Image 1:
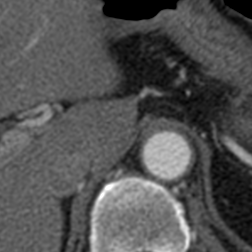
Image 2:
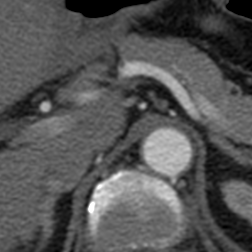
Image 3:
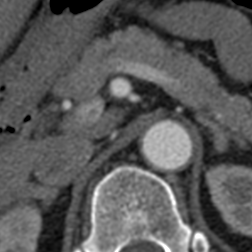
Consecutive axial CT angiography images running from head to feet.
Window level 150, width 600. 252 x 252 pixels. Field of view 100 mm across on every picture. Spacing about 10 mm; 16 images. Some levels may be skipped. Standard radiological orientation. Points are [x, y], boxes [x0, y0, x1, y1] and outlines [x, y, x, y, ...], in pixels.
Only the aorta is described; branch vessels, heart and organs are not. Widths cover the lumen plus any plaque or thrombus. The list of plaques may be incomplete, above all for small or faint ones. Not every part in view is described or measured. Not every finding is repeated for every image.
Image 3. Aorta [144, 122, 190, 168]: single lumen, without aneurysm or stenosis, 19 x 18 mm.
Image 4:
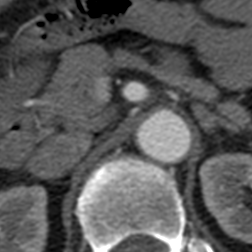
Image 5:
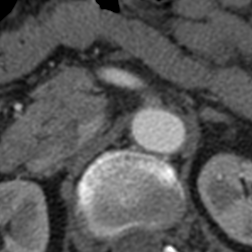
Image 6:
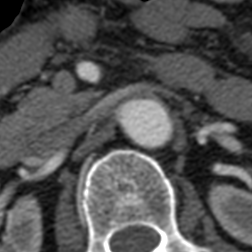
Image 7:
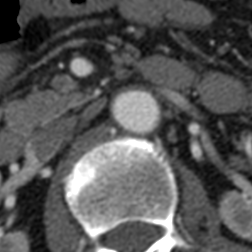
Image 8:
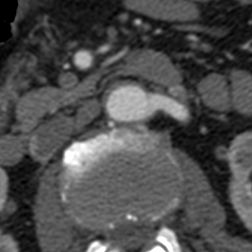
Image 6. Aorta [120, 100, 170, 146]: not aneurysmal, dissected or narrowed, short axis about 17 mm (oblique cut).
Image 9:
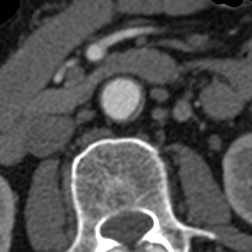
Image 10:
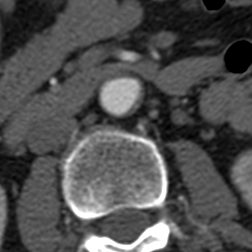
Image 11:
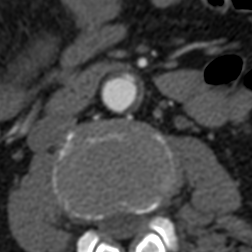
Image 9. Abdominal aorta [103, 80, 144, 117]: no aneurysm, dissection or stenosis, measuring 17 by 15 mm. Non-calcified wall material: [141, 104], along the left wall.
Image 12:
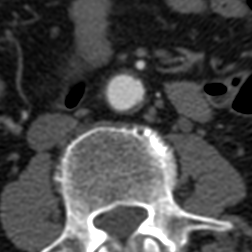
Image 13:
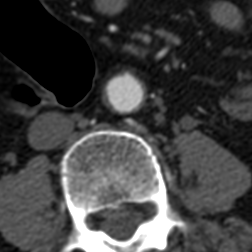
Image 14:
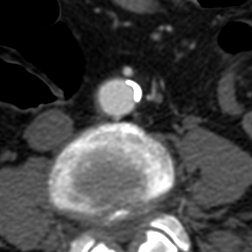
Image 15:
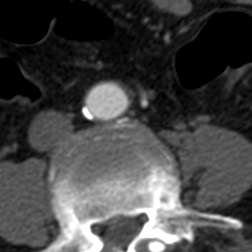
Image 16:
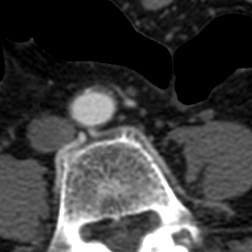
Image 16. Abdominal aorta [73, 91, 112, 124]: no aneurysm, dissection or stenosis, 16 x 13 mm.
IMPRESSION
No aneurysm, dissection or stenosis on these images. Atherosclerosis, with calcified plaque and non-calcified plaque or thrombus.